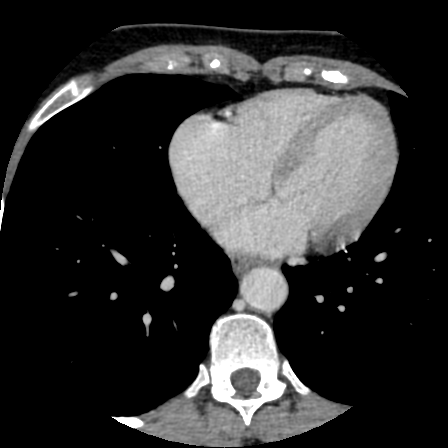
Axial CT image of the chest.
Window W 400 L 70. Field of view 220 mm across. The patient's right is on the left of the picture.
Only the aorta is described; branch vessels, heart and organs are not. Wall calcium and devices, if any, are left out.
Aortic parts shown: descending thoracic aorta.
Impression:
This is a venous-phase CT. The aortic blood measures about 170 HU. No significant aortic disease.